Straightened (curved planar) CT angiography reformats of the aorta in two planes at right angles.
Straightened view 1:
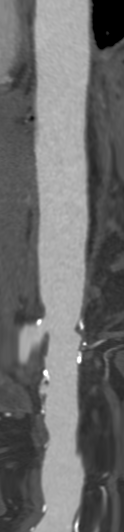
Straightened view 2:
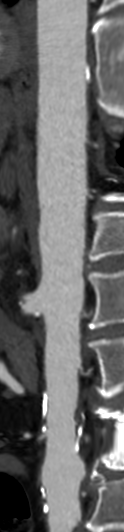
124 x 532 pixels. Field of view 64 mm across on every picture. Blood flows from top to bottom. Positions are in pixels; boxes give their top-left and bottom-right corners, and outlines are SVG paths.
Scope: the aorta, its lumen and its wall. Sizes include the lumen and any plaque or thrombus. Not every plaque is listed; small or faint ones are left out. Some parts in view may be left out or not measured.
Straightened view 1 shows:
Aorta from the descending thoracic part to the abdominal part x1=34 y1=0 x2=89 y2=531: no aneurysm, dissection or stenosis, greatest width here about 28 mm. Non-calcified plaque or thrombus: (x=45, y=433); (x=77, y=329). Calcified plaque: (x=39, y=321); (x=44, y=508); (x=45, y=372); (x=76, y=525); (x=79, y=359); (x=84, y=343).
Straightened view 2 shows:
Aorta from the descending thoracic part to the abdominal part x1=32 y1=0 x2=92 y2=531: no aneurysm, dissection or stenosis, greatest width here about 26 mm. Non-calcified plaque or thrombus: (x=77, y=413). Calcified plaque: (x=44, y=404); (x=45, y=508); (x=80, y=431).
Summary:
No aneurysm, dissection or stenosis here. Atherosclerosis, with calcified and non-calcified wall material.